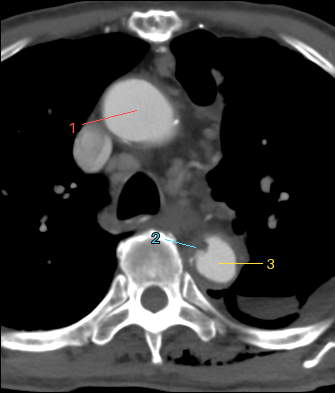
Axial CT angiography image of the chest.
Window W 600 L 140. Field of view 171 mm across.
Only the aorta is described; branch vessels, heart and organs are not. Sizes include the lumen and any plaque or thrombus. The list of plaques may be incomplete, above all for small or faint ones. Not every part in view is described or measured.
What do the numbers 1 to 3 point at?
1. Patent lumen of the ascending aorta.
2. Wall thickening in the descending thoracic aorta.
3. Patent lumen of the descending thoracic aorta.
Non-enhancing wall thickening of the descending thoracic aorta.